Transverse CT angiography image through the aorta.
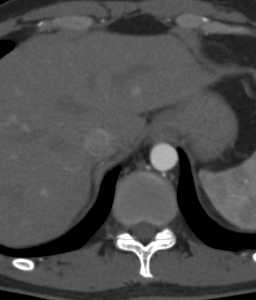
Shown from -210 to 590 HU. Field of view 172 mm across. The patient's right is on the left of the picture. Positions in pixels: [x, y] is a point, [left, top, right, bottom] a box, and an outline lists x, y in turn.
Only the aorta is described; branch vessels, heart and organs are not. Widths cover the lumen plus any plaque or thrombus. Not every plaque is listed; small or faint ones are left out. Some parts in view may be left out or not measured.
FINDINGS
Aorta outline [160, 143, 169, 145, 176, 153, 175, 163, 165, 170, 159, 170, 151, 161, 151, 152, 153, 148]: unremarkable, measuring 18 by 17 mm.
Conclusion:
Normal aorta here.